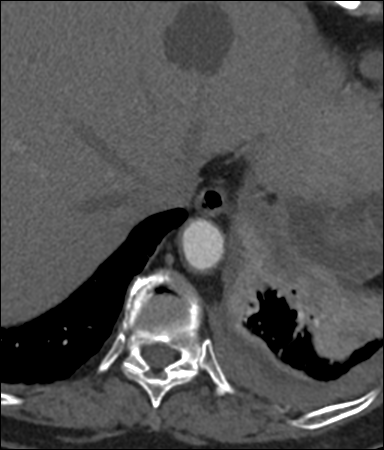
Axial CT angiography image of the aorta.
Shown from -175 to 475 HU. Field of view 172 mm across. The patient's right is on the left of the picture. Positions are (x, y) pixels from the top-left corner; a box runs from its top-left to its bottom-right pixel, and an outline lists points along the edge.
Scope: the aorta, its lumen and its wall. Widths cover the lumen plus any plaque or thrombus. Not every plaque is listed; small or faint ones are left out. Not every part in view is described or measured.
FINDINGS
Aorta outline (193, 221) (209, 222) (222, 237) (221, 257) (212, 266) (204, 269) (192, 266) (183, 249) (183, 233): not aneurysmal, dissected or narrowed, 22 x 18 mm.
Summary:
No aneurysm, dissection or stenosis here.